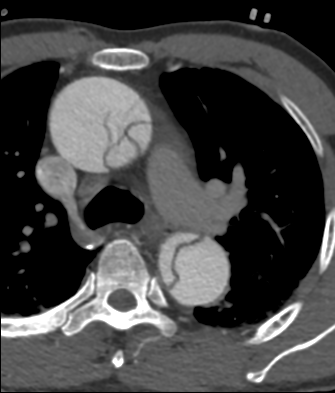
CT angiogram of the chest, axial slice.
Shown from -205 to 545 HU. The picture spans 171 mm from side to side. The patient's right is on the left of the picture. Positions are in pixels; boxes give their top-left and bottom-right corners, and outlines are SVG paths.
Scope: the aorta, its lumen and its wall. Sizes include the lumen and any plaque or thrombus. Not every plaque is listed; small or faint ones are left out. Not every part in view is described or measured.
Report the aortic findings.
Ascending aorta x1=51 y1=77 x2=151 y2=171: dissection, about 50 mm across. Lumen: (x=79, y=122), nearly circumferential; outline M122 140L133 144L134 153L121 164H110L107 156L115 145L121 144Z, on the left posterior side.
Descending thoracic aorta x1=160 y1=233 x2=227 y2=304: dissection, measuring 39 by 34 mm. True lumen: (x=166, y=255), on the right anterior side, near 290 HU. False lumen: outline M206 238L220 249L226 259V284L213 300L197 304L182 303L170 292L179 281L176 269L177 255L181 249L196 246Z, along the left posterior wall, near 310 HU.
Stanford type A dissection, since it involves the ascending aorta.